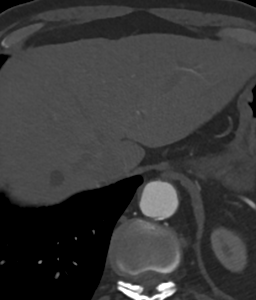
Axial CT angiogram image of the aorta.
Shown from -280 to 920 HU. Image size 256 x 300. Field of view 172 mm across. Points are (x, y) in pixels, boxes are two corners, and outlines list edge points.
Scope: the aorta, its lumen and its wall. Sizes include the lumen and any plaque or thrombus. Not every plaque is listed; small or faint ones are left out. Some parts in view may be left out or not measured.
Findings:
Aorta (138, 181)-(176, 219): no aneurysm, dissection or stenosis, about 26 mm across. Lumen: about 440 HU. Non-calcified plaque or thrombus: (140, 193), on the right side.
IMPRESSION
No aneurysm, dissection or stenosis here. Atherosclerosis, with non-calcified plaque or thrombus.